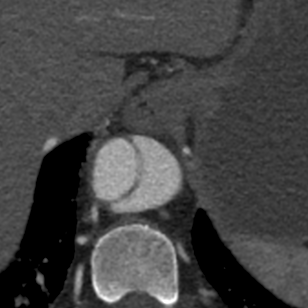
Transverse CT angiography image through the aorta.
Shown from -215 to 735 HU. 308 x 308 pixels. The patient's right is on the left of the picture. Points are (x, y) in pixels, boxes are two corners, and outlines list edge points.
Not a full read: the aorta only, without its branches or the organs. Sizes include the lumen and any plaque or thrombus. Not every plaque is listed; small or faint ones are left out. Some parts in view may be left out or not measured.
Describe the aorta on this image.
Aorta: (92, 135)-(181, 213)
- finding: dissection
- true lumen: outline (114, 137) (129, 142) (135, 156) (135, 170) (129, 184) (117, 196) (113, 209) (109, 202) (98, 198) (92, 189) (92, 170) (96, 154), along the right wall, near 390 HU
- false lumen: outline (131, 135) (149, 137) (162, 144) (175, 157) (181, 169) (181, 183) (177, 192) (158, 206) (116, 213) (118, 196) (129, 196) (138, 187) (137, 184) (130, 185) (136, 170) (136, 156) (130, 144), along the left wall, about 370 HU